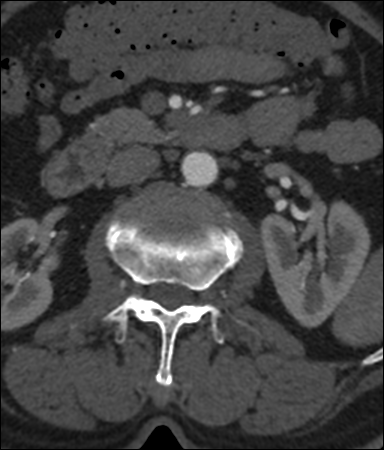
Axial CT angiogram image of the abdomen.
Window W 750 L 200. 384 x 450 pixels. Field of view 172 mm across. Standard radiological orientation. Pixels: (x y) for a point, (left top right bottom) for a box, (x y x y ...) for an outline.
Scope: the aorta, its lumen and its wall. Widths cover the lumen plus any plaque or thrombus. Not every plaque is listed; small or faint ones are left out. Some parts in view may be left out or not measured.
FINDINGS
Abdominal aorta outline (192 153 203 153 215 162 215 173 208 183 188 181 185 175 185 159): single lumen, without aneurysm or stenosis, diameter about 14 mm. Contrast-filled lumen: near 310 HU.
IMPRESSION
No aneurysm, dissection or stenosis here.